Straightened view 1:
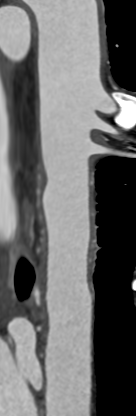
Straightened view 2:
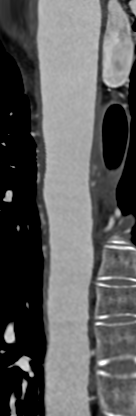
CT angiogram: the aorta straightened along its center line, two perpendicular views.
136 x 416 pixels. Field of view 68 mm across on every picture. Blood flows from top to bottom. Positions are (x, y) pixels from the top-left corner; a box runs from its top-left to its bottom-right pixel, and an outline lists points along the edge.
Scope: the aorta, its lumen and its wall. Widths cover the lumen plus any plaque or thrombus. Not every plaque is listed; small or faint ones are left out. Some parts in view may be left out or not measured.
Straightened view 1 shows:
Aorta from the ascending part to the descending thoracic part outline (23, 0) (94, 0) (96, 8) (99, 83) (107, 86) (109, 99) (99, 118) (98, 154) (89, 165) (95, 239) (86, 277) (87, 415) (47, 415) (47, 170) (39, 29): no aneurysm, dissection or stenosis, greatest width here about 32 mm. Non-calcified wall material: (47, 327); outline (89, 175) (93, 181) (91, 186) (95, 207) (91, 218) (95, 226) (92, 230) (92, 240) (89, 239) (89, 182) (87, 178); outline (91, 129) (95, 129) (102, 139) (100, 144) (91, 141) (89, 137).
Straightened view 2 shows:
Aorta from the ascending part to the descending thoracic part (35, 0)-(100, 415): no aneurysm, dissection or stenosis, up to about 30 mm wide on this picture. Non-calcified wall material: (42, 167); (93, 164).
Summary:
No aneurysm, dissection or stenosis here. Atherosclerosis, with non-calcified plaque or thrombus.